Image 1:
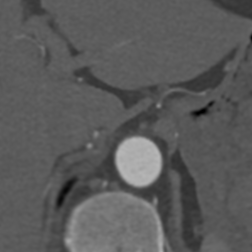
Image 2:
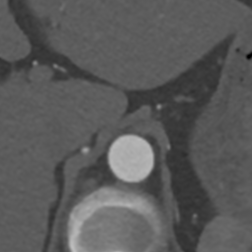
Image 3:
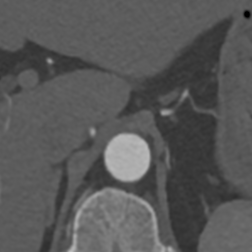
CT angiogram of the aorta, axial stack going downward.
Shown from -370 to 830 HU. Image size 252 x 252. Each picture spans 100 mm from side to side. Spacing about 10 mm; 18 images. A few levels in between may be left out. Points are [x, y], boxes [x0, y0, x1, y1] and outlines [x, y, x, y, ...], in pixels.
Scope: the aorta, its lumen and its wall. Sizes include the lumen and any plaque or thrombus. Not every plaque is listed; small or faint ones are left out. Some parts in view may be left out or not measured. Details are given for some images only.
Image 1. Aorta [116, 135, 160, 187]: normal, measuring 21 by 18 mm.
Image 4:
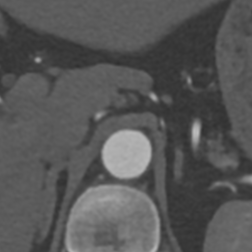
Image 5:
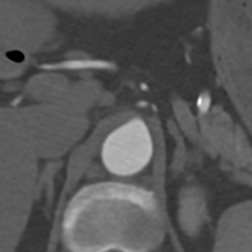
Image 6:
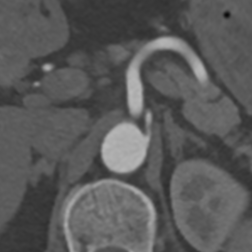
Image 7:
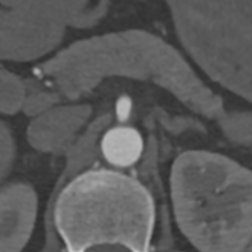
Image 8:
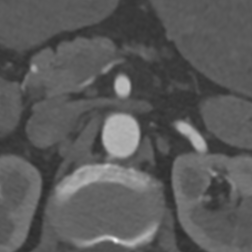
Image 6. Abdominal aorta [101, 122, 150, 173]: normal, 22 x 18 mm.
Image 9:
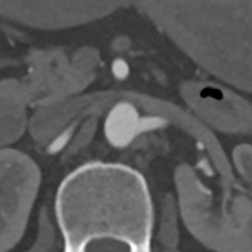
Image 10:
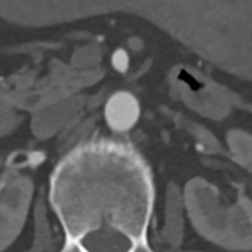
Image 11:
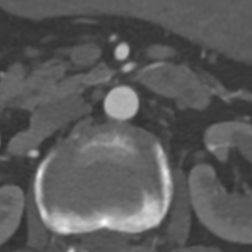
Image 9. Abdominal aorta [104, 102, 152, 146]: unremarkable, measuring 19 by 17 mm.
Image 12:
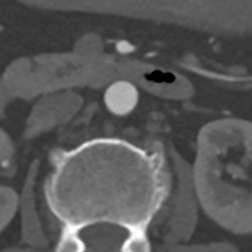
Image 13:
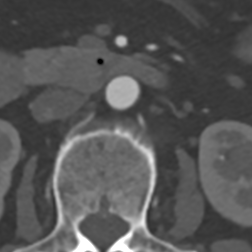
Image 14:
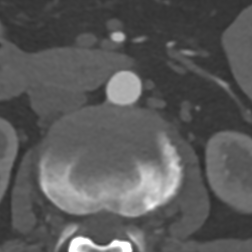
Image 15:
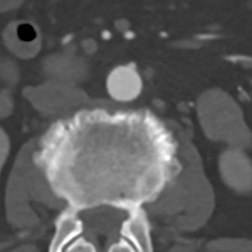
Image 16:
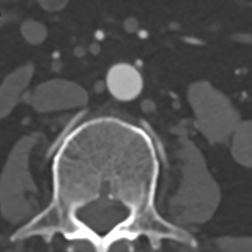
Image 13. Abdominal aorta [106, 76, 139, 109]: normal, about 14 mm across.
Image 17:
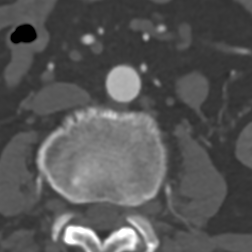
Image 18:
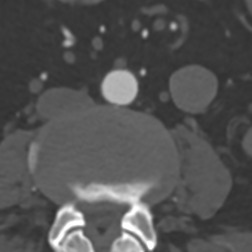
Image 18. Abdominal aorta [101, 69, 137, 106]: unremarkable, 15 x 15 mm.
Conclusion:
Normal aorta on these images.